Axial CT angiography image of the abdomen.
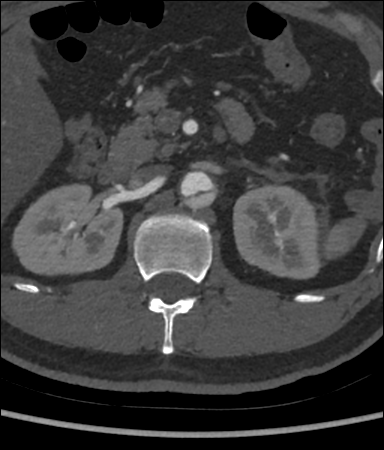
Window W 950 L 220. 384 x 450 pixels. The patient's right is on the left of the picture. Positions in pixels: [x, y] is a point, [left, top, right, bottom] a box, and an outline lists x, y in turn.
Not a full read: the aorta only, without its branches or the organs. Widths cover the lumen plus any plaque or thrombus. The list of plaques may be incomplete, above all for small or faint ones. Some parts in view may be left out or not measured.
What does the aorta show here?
Abdominal aorta: outline [188, 173, 206, 174, 212, 183, 213, 197, 209, 203, 204, 203, 197, 207, 193, 207, 188, 203, 182, 193, 182, 181]
- finding: dissection, with two lumens
- true lumen: outline [188, 173, 206, 174, 212, 183, 212, 188, 199, 189, 193, 195, 184, 195, 182, 193, 182, 181], along the anterior wall
- false lumen: outline [212, 192, 213, 197, 209, 203, 200, 204, 197, 207, 193, 207, 188, 203, 192, 197, 197, 198, 200, 195], on the posterior side, near 280 HU